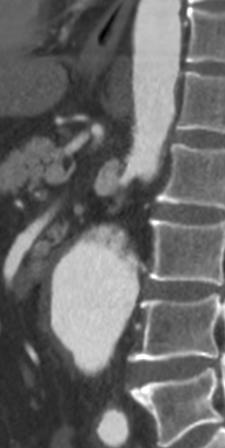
CT angiogram of the abdomen, sagittal view.
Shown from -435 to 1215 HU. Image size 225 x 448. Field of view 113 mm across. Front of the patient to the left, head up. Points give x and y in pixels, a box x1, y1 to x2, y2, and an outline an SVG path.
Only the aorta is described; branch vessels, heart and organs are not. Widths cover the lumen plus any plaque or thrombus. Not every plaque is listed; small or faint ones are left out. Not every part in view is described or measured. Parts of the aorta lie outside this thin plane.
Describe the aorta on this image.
Aorta from the descending thoracic part to the abdominal part outline M140 0H180L178 15L182 22L179 73L173 92L175 112L161 147L157 169L150 179L132 176L126 162L134 140L135 104L132 95L134 60L132 57L134 55V24Z: no aneurysm, dissection or stenosis, greatest width here about 24 mm.
Abdominal aorta outline M100 226L121 230L133 247L139 290L130 329H123L115 343L111 368L104 374H73L52 335L42 329L46 309L40 299L51 284V266L59 262L55 256L62 246H70L76 233Z: aneurysm, greatest width here about 44 mm. Non-calcified plaque or thrombus: outline M46 286L50 287V327L63 347L71 353L75 365L82 371L81 374L72 373L69 363L56 348L57 343L52 341V335L46 334L42 329V320L46 316L42 291Z; outline M111 358L113 360L111 368L106 373L99 374L98 371L103 369Z; (x=128, y=326).